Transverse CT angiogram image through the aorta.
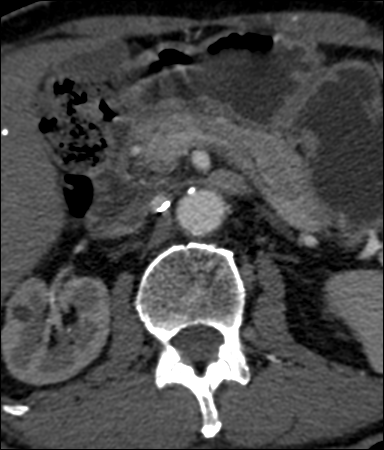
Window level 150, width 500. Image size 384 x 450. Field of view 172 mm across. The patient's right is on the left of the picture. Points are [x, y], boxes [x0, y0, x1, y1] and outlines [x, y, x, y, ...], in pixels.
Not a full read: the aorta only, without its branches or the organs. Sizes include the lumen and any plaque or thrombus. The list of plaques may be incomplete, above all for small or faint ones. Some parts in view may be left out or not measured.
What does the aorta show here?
Aorta: [177, 189, 225, 234]
- finding: no aneurysm, dissection or stenosis
- size: about 21 mm across
- lumen: near 210 HU
- calcified plaque: [191, 190], on the right anterior side